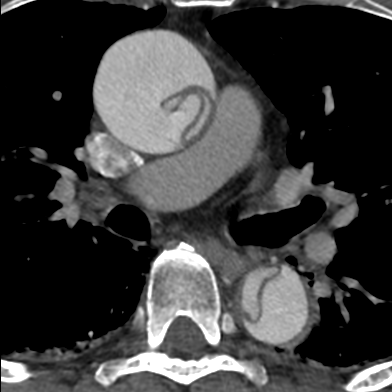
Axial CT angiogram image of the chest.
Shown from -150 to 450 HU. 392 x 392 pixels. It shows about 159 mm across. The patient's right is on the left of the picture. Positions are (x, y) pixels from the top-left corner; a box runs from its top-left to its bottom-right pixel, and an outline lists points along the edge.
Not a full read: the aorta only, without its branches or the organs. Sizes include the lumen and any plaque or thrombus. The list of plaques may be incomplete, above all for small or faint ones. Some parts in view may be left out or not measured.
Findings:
Ascending aorta outline (147, 31) (169, 31) (185, 39) (200, 54) (212, 74) (213, 98) (208, 104) (205, 119) (195, 134) (169, 152) (145, 152) (124, 144) (102, 120) (94, 99) (94, 84) (106, 52) (122, 39): aneurysm with dissection, diameter about 49 mm. True lumen: outline (206, 106) (208, 112) (205, 119) (198, 131) (191, 135) (190, 130) (196, 126), on the left posterior side, about 220 HU. False lumen: (139, 75), about 250 HU.
Descending thoracic aorta outline (279, 267) (289, 268) (299, 278) (306, 299) (306, 321) (296, 335) (285, 342) (272, 343) (254, 337) (246, 327) (242, 289) (251, 273): dissection, measuring 32 by 26 mm. True lumen: outline (269, 268) (276, 270) (269, 272) (259, 282) (256, 292) (258, 315) (253, 319) (242, 306) (242, 289) (251, 273) (260, 270) (264, 272), along the right anterior wall, about 240 HU. False lumen: (284, 309), on the left posterior side, near 260 HU.
IMPRESSION
Aneurysm with dissection of the ascending aorta. Dissection of the descending thoracic aorta. Stanford type A dissection, since it involves the ascending aorta.